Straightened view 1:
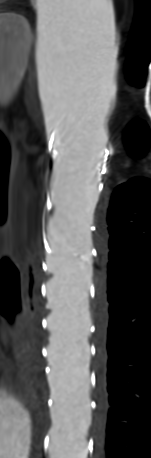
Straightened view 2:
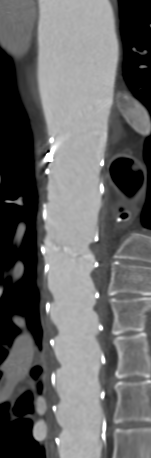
CT angiogram: the aorta straightened along its center line, two perpendicular views.
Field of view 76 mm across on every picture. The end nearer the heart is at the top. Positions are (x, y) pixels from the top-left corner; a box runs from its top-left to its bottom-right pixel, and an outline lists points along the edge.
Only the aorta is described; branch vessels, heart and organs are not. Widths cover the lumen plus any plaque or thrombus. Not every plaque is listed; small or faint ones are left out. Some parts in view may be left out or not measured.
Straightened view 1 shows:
Ascending aorta (34, 0)-(118, 130): mildly dilated, up to about 42 mm wide on this picture.
Aorta from the arch to the descending thoracic part (40, 127)-(115, 457): dissection, up to about 30 mm wide on this picture. True lumen: (76, 175), about 480 HU. False lumen: outline (104, 188) (108, 239) (103, 268) (107, 300) (103, 381) (107, 407) (103, 457) (84, 457) (94, 448) (89, 435) (96, 407) (91, 398) (96, 376) (90, 367) (95, 352) (90, 339) (95, 330) (90, 304) (97, 255) (92, 232), near 50 HU. A stent is in place; its struts show as bright spots around the lumen.
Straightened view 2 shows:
Ascending aorta (36, 0)-(118, 129): mild dilatation, greatest width here about 40 mm.
Aorta from the arch to the descending thoracic part (38, 128)-(109, 457): dissected, with a true and a false lumen, up to about 31 mm wide on this picture. True lumen: (73, 203). False lumen: (53, 426); (100, 252). Bright stent struts ring the lumen.
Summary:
Mild dilatation of the ascending aorta. Dissection of the aortic arch and descending thoracic aorta. Stanford type B dissection, since the ascending aorta is not involved.